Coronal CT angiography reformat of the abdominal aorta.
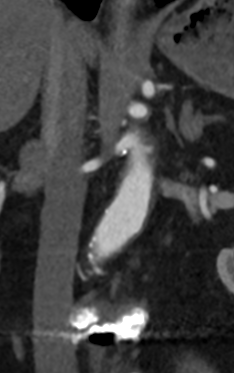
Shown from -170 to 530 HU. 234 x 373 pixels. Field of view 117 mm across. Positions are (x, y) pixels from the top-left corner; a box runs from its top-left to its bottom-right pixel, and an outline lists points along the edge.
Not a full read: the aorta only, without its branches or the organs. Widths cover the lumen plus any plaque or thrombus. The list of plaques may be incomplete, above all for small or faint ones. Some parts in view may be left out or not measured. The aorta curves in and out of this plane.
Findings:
Abdominal aorta outline (132, 126) (146, 129) (157, 150) (158, 162) (149, 164) (149, 190) (155, 192) (156, 201) (140, 234) (128, 245) (113, 257) (90, 258) (88, 254) (95, 253) (90, 250) (94, 248) (91, 237) (123, 182) (118, 177) (121, 168) (131, 166) (117, 144): single lumen, without aneurysm or stenosis, cut off-center by this plane. Contrast-filled lumen: outline (128, 133) (135, 133) (142, 145) (150, 148) (145, 153) (152, 177) (147, 210) (138, 231) (115, 250) (99, 256) (95, 249) (98, 239) (95, 236) (96, 229) (105, 214) (109, 212) (109, 207) (131, 167) (129, 164) (131, 149) (119, 150) (117, 145), about 330 HU. Non-calcified wall material: (124, 172); outline (133, 126) (145, 129) (147, 132) (145, 134) (153, 141) (152, 145) (156, 147) (158, 155) (156, 163) (147, 162) (146, 153) (151, 150) (151, 147) (143, 145) (137, 132) (131, 130); (152, 199). Calcified plaque: (124, 151).
IMPRESSION
No aneurysm, dissection or stenosis here. Calcified and non-calcified wall material.